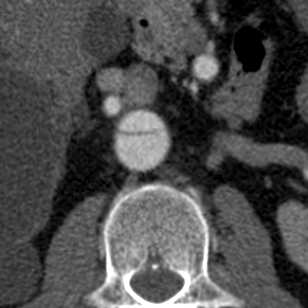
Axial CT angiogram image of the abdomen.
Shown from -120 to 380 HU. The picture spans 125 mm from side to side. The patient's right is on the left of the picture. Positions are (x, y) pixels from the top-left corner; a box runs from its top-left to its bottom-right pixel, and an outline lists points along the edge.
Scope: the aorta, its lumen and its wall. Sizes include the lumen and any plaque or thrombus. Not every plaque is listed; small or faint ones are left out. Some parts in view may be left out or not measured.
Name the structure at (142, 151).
False lumen of the abdominal aorta.
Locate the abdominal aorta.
(118, 111)-(167, 168).
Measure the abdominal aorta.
24 x 20 mm.
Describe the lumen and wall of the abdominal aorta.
True lumen: outline (135, 111) (155, 115) (162, 122) (163, 128) (143, 132) (121, 130) (121, 122), on the anterior side, about 240 HU. False lumen: outline (156, 130) (163, 130) (167, 135) (167, 146) (162, 158) (148, 168) (131, 168) (126, 165) (118, 153) (118, 136) (152, 135), on the posterior side, about 220 HU.
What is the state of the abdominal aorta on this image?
Dissected, with a true and a false lumen.